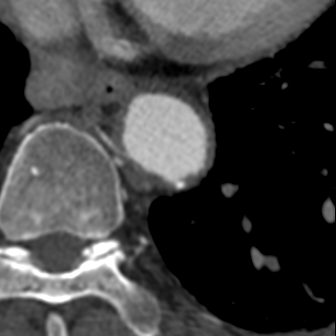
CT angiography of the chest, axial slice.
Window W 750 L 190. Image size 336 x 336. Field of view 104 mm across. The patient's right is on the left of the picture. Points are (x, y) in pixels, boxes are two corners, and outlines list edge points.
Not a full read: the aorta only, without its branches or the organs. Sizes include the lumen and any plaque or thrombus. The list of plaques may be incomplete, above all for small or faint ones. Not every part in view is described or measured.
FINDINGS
Descending aorta outline (162, 94) (188, 94) (212, 118) (210, 160) (194, 180) (181, 186) (166, 186) (151, 180) (125, 143) (131, 105) (143, 96): not aneurysmal, dissected or narrowed, measuring 30 by 27 mm. Contrast-filled lumen: (164, 136), about 350 HU. Non-calcified plaque or thrombus: (156, 177), on the posterior side; outline (174, 94) (188, 94) (197, 99) (208, 110) (212, 122) (202, 125) (188, 106) (172, 97), on the left anterior side.
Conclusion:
No aneurysm, dissection or stenosis here. Non-calcified plaque or thrombus.